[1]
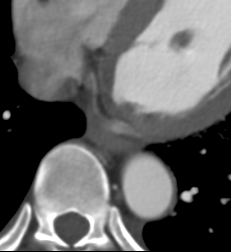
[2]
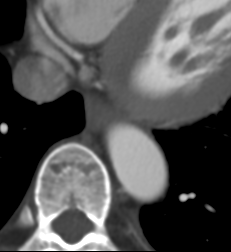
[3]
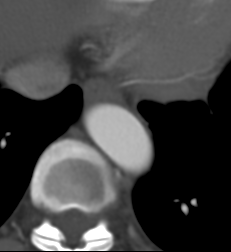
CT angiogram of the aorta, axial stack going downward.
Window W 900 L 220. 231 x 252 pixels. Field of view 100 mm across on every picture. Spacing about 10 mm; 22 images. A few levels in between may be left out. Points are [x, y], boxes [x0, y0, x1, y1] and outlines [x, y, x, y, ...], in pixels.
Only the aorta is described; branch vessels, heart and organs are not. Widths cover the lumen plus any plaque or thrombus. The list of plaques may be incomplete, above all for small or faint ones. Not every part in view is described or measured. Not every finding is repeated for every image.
Image 2. Descending thoracic aorta [108, 124, 165, 200]: single lumen, without aneurysm or stenosis, about 22 mm wide, cut at a slant.
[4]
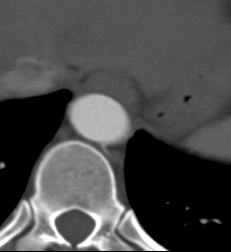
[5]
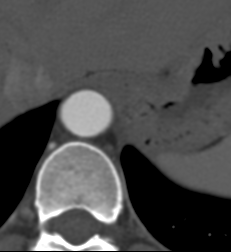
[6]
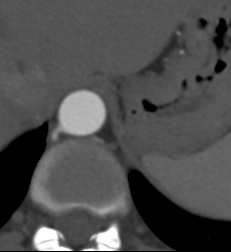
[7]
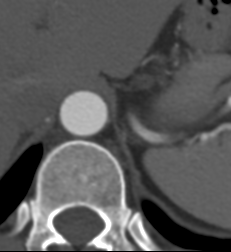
Image 5. Aorta [61, 90, 111, 137]: single lumen, without aneurysm or stenosis, about 21 mm across.
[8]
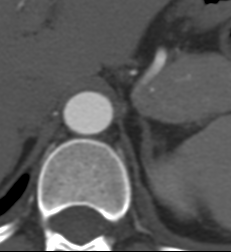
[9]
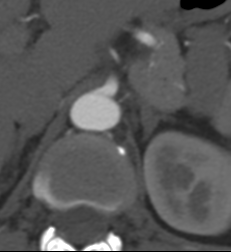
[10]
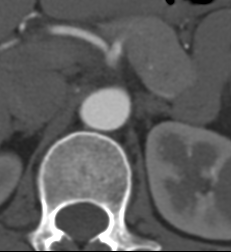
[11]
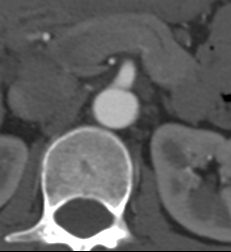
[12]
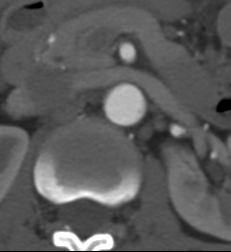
Image 12. Abdominal aorta [105, 83, 144, 124]: no aneurysm, dissection or stenosis, diameter about 18 mm.
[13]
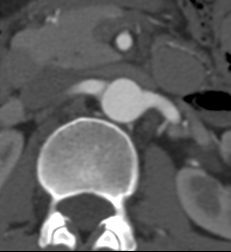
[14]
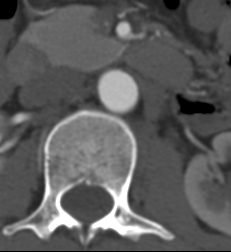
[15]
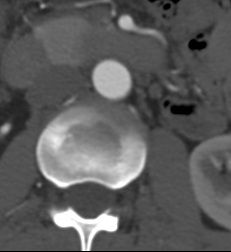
Image 15. Abdominal aorta [92, 60, 130, 98]: no aneurysm, dissection or stenosis, measuring 18 by 16 mm.
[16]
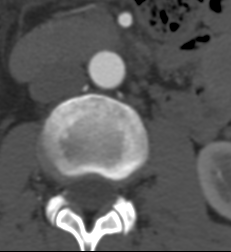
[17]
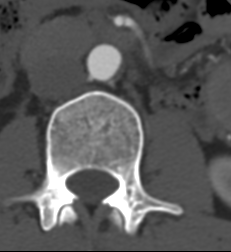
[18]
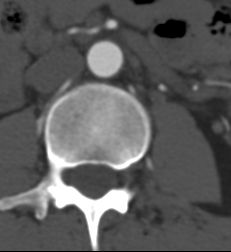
Image 17. Abdominal aorta [88, 45, 125, 86]: not aneurysmal, dissected or narrowed, measuring 18 by 16 mm. Lumen: [103, 61]. Non-calcified plaque or thrombus: [118, 73], on the left posterior side.
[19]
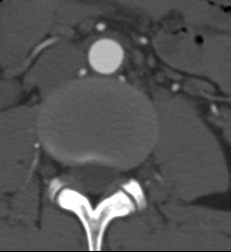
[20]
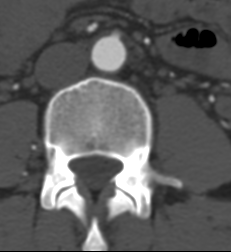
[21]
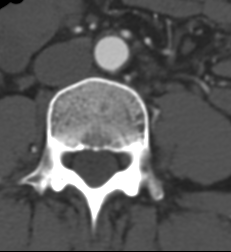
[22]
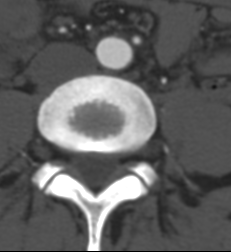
Image 21. Abdominal aorta [95, 36, 128, 70]: single lumen, without aneurysm or stenosis, about 15 mm across.
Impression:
No aneurysm, dissection or stenosis on these images. Atherosclerosis, with non-calcified plaque or thrombus.